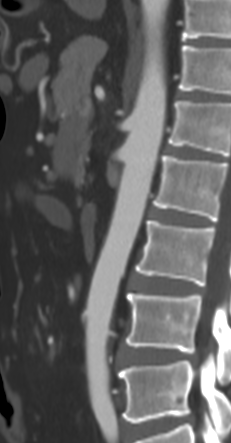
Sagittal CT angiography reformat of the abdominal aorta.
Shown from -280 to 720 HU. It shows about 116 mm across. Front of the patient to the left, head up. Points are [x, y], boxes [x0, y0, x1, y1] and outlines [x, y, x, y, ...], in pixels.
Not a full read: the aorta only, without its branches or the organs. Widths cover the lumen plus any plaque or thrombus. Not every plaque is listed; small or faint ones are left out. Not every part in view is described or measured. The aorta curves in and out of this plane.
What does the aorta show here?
Aorta from the descending thoracic part to the abdominal part outline [142, 0, 167, 0, 158, 38, 164, 86, 163, 129, 143, 214, 113, 301, 116, 309, 110, 392, 116, 420, 98, 420, 83, 392, 85, 311, 91, 282, 114, 215, 125, 167, 129, 116, 135, 108, 146, 65, 150, 39]: not aneurysmal, dissected or narrowed, up to about 18 mm wide on this picture. Non-calcified wall material: [86, 388]; [109, 349].